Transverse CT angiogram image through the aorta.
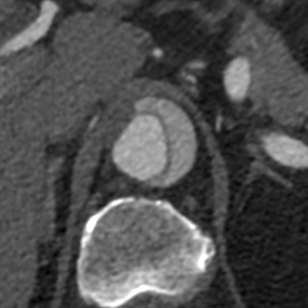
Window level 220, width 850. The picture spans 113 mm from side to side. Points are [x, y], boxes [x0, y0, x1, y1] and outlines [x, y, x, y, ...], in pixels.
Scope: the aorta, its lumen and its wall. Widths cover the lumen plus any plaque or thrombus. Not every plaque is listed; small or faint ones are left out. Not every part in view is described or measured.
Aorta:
Aorta [113, 99, 193, 184]: dissection, with two lumens, about 30 mm across. True lumen: outline [138, 114, 157, 117, 162, 132, 167, 135, 164, 143, 166, 163, 159, 174, 146, 180, 126, 173, 113, 160, 114, 143], along the right wall. False lumen: outline [142, 99, 172, 103, 192, 127, 192, 161, 188, 169, 169, 184, 162, 183, 162, 176, 169, 172, 173, 163, 169, 125, 157, 109, 151, 109, 150, 104, 139, 112, 136, 105], on the left side, near 250 HU.
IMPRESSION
Dissection of the aorta.